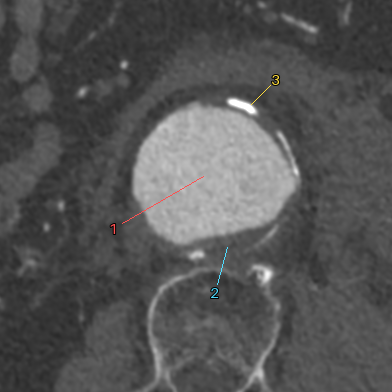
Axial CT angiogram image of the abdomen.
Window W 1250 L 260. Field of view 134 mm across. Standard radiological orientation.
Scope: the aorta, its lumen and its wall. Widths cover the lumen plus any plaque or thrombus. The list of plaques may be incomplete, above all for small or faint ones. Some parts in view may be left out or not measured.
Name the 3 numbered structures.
1. Patent lumen of the abdominal aorta.
2. Non-calcified plaque or thrombus in the abdominal aorta.
3. Calcified plaque in the abdominal aorta.
Aneurysm of the abdominal aorta. Calcified and non-calcified wall material.